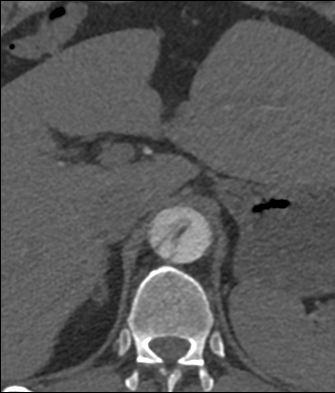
CT angiogram of the aorta, axial slice.
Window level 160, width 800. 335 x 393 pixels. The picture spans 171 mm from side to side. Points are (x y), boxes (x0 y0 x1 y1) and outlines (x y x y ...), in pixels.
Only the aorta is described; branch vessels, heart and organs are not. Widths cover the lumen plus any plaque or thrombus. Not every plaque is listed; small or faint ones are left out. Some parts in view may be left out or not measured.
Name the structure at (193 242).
False lumen of the aorta.
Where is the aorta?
(151 207 210 262).
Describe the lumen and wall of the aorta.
True lumen: outline (168 233 172 242 169 245 171 254 169 257 162 257 157 250), on the right posterior side. False lumen: (193 242), about 270 HU.
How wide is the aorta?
Diameter about 30 mm.
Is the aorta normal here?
Dissected, with a true and a false lumen.